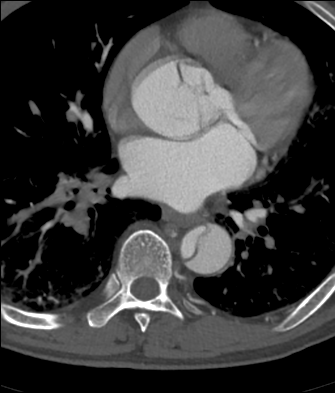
CT angiography of the chest, axial slice.
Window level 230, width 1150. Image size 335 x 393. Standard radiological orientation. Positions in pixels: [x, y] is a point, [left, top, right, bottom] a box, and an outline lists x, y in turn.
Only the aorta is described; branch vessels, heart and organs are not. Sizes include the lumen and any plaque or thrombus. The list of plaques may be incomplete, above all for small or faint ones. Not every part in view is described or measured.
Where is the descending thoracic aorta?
Outline [207, 223, 217, 225, 228, 234, 231, 240, 232, 261, 225, 264, 219, 271, 199, 273, 185, 264, 179, 248, 188, 231, 198, 225].
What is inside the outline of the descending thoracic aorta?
True lumen: outline [198, 225, 202, 225, 202, 227, 194, 241, 193, 253, 190, 252, 189, 256, 183, 258, 179, 249, 182, 239, 188, 231], along the right anterior wall. False lumen: outline [207, 223, 217, 225, 228, 234, 231, 240, 231, 254, 218, 270, 211, 273, 199, 273, 190, 269, 185, 262, 193, 258, 198, 252, 198, 248, 195, 248, 194, 244, 200, 231, 203, 230, 203, 225], about 380 HU.
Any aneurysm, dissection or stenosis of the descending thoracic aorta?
Dissection.